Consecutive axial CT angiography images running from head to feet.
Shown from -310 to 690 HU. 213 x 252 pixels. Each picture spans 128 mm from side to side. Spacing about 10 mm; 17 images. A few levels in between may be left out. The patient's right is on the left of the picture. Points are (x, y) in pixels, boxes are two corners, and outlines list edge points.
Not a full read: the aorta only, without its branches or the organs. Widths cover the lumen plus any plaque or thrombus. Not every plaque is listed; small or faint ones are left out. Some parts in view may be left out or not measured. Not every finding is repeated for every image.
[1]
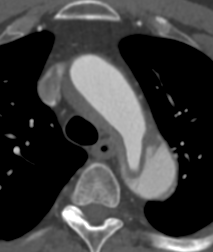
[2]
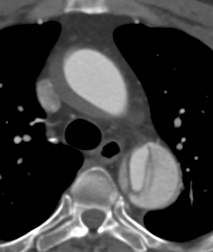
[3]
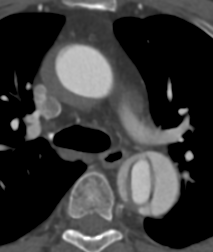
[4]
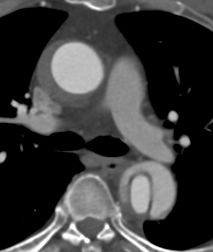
Image 1. Aortic arch outline (87, 54) (99, 56) (114, 66) (129, 84) (137, 99) (149, 111) (159, 136) (175, 165) (173, 181) (160, 196) (152, 198) (142, 197) (129, 187) (125, 182) (120, 167) (120, 152) (118, 148) (100, 128) (66, 98) (63, 90) (66, 63) (72, 57): partly dissected, cut lengthwise, about 33 mm wide. True lumen: (104, 88). False lumen: (157, 175), about 330 HU. Non-calcified plaque or thrombus: (152, 138).
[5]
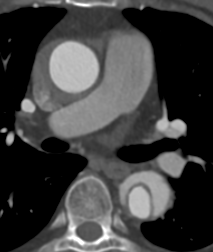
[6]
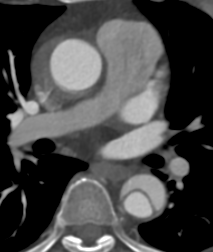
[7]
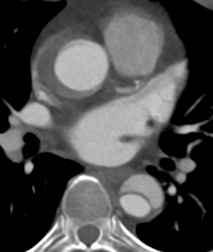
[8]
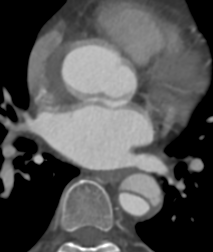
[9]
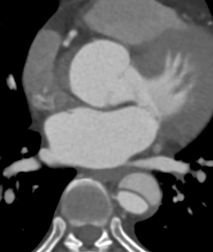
Image 7. Descending aorta (120, 174)-(161, 219): dissection, with two lumens, diameter about 26 mm. True lumen: (134, 205), along the right posterior wall. False lumen: (145, 185), on the anterior side, about 320 HU. Non-calcified plaque or thrombus: (152, 213), on the left posterior side.
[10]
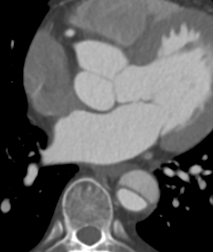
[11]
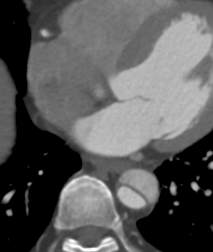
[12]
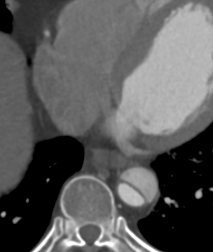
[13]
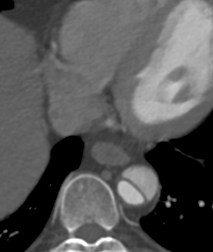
Image 10. Descending aorta (117, 170)-(157, 210): dissection, about 24 mm across. True lumen: (131, 201), on the right posterior side. False lumen: (141, 182), along the left anterior wall, about 300 HU.
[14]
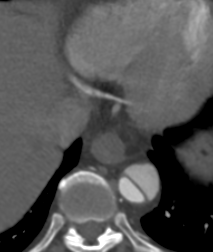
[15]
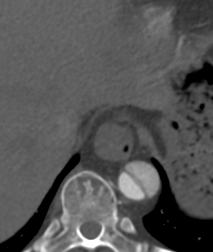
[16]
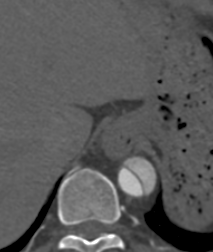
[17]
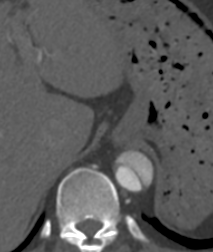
Image 16. Aorta (119, 158)-(155, 196): dissected, with a true and a false lumen, diameter about 23 mm. True lumen: (129, 184), on the right posterior side. False lumen: (143, 170), along the left anterior wall, near 280 HU.
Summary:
Dissection of the aortic arch and descending aorta, seen from images 1 to 17, widest on image 3 (short axis about 36 mm).